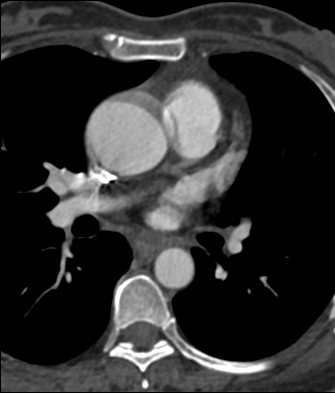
CT angiogram of the chest, axial slice.
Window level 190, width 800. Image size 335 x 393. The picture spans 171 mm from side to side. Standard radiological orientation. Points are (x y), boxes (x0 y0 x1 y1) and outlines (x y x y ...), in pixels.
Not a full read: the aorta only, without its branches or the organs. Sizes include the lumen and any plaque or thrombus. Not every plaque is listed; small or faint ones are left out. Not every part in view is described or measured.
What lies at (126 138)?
Contrast-filled lumen of the ascending aorta.
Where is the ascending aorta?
(88 101 168 175).
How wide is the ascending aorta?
About 37 mm wide, cut at a slant.
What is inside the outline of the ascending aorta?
Contrast-filled lumen: near 320 HU.
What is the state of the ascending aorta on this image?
Slightly wide (borderline), with no dissection or stenosis.
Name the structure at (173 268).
Contrast-filled lumen of the descending aorta.
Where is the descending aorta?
(156 249 192 287).
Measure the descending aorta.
20 x 19 mm.
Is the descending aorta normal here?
Normal.
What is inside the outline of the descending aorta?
Contrast-filled lumen: near 330 HU.